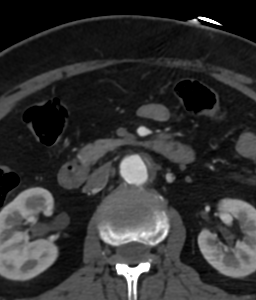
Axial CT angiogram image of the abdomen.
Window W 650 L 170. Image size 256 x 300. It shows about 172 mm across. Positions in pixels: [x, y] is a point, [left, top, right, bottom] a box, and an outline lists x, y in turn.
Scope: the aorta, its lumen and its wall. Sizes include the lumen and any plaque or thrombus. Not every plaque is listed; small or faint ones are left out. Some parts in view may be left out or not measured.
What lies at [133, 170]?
Contrast-filled lumen of the abdominal aorta.
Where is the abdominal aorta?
Outline [135, 153, 148, 155, 155, 165, 153, 179, 143, 186, 128, 185, 120, 172, 122, 161].
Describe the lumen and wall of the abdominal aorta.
Contrast-filled lumen: [133, 170], on the right side, about 320 HU. Non-calcified wall material: outline [139, 153, 148, 155, 155, 165, 153, 179, 143, 186, 140, 185, 147, 179, 148, 175, 146, 166, 138, 154], on the left side.
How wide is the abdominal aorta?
24 x 23 mm.
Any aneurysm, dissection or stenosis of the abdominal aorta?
Single lumen, without aneurysm or stenosis.